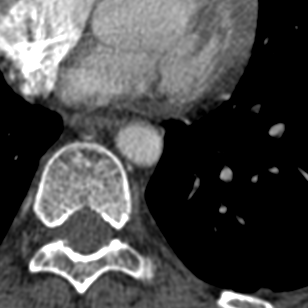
Transverse CT angiogram image through the chest.
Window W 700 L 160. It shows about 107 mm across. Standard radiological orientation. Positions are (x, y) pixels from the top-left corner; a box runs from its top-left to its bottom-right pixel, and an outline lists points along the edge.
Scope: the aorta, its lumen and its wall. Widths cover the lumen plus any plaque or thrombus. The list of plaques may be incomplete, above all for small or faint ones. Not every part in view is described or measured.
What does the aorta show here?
Descending thoracic aorta (116, 122)-(161, 163): single lumen, without aneurysm or stenosis, measuring 17 by 14 mm.